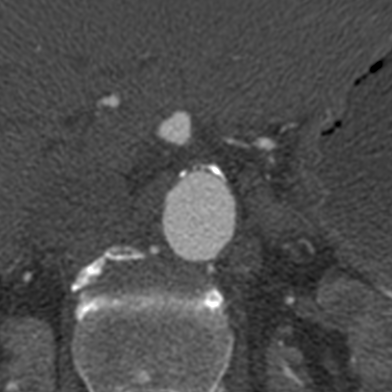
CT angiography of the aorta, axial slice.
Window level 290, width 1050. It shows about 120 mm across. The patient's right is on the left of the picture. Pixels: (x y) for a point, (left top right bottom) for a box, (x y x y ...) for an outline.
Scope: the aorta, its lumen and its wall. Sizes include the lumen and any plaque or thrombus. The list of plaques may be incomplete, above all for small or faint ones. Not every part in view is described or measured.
Aorta:
Aorta (160 162 234 259): no dissection or stenosis seen; the true width is hard to judge on this cut, about 22 mm wide, cut at a slant. Calcified plaque: (215 170), along the anterior wall.
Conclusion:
No dissection or stenosis here. Calcified plaque.